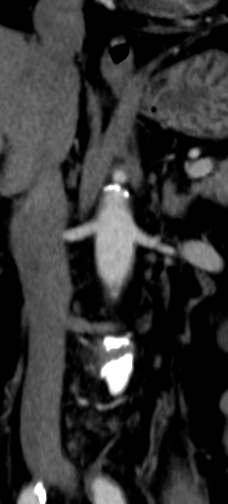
Coronal CT angiography reformat of the abdominal aorta.
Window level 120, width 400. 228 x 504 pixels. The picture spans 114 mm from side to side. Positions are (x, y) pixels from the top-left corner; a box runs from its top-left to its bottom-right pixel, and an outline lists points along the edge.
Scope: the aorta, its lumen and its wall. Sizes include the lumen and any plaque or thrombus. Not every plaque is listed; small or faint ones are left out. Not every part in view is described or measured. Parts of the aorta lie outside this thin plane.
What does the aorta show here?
Abdominal aorta (95, 183)-(138, 287): not aneurysmal, dissected or narrowed, greatest width here about 20 mm. Calcified plaque: (116, 187).